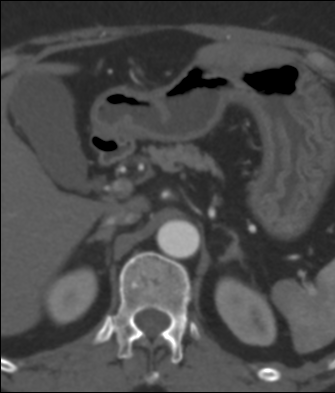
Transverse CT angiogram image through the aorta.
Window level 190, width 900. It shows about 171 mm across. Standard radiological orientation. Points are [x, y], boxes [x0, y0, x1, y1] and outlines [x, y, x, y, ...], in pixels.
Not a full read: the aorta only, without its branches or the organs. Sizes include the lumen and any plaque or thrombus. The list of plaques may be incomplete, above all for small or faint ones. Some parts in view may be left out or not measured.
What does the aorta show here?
Aorta outline [169, 221, 183, 221, 195, 229, 198, 244, 192, 253, 186, 256, 173, 256, 160, 245, 160, 229]: no aneurysm, dissection or stenosis, diameter about 20 mm.